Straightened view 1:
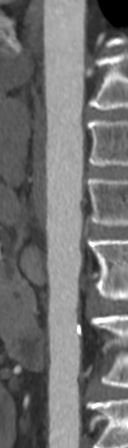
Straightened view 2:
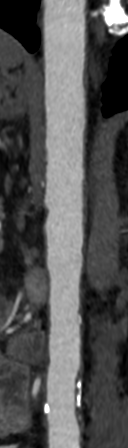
Straightened (curved planar) CT angiography reformats of the aorta in two planes at right angles.
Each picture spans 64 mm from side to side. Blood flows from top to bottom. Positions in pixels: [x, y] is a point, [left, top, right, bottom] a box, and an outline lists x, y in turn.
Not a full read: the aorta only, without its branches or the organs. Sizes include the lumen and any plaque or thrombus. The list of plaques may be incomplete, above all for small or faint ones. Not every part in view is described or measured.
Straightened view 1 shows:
Aorta from the descending thoracic part to the abdominal part [43, 0, 85, 447]: no aneurysm, dissection or stenosis, greatest width here about 20 mm. Wall calcification: [78, 329].
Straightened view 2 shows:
Aorta from the descending thoracic part to the abdominal part [41, 0, 87, 447]: single lumen, without aneurysm or stenosis, greatest width here about 20 mm. Wall calcification: [46, 408]; [79, 384].
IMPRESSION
No aneurysm, dissection or stenosis here. Atherosclerosis, with aortic wall calcification.